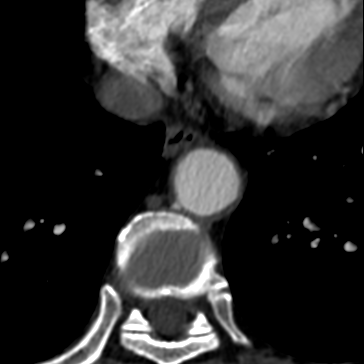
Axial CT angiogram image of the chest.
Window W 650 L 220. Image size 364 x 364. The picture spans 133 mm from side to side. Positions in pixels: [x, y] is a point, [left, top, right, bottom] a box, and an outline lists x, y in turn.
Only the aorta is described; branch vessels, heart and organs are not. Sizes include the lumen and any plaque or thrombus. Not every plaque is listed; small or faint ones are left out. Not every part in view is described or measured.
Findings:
Descending aorta [175, 150, 240, 219]: single lumen, without aneurysm or stenosis, 26 x 23 mm. Non-calcified plaque or thrombus: [225, 211], on the left posterior side.
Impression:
No aneurysm, dissection or stenosis here. Atherosclerosis, with non-calcified plaque or thrombus.